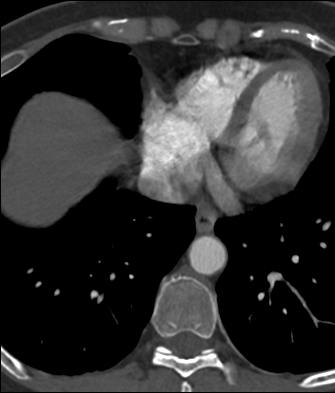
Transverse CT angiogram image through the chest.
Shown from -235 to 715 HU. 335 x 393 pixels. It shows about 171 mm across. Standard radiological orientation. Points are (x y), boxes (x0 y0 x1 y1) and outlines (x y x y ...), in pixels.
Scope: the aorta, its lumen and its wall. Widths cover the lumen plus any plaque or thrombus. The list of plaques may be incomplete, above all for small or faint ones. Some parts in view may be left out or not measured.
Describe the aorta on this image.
Descending thoracic aorta (190 237 224 273): no aneurysm, dissection or stenosis, measuring 19 by 18 mm. Patent lumen: near 370 HU.